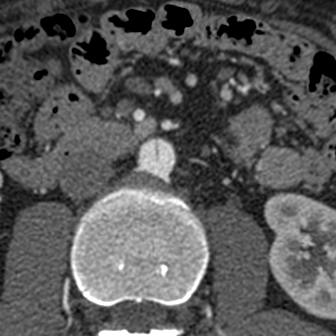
Axial CT angiography image of the abdomen.
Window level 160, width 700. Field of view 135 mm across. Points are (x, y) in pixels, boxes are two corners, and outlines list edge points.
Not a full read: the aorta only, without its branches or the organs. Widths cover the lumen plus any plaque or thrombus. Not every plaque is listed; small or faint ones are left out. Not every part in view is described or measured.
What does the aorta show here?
[{"segment": "abdominal aorta", "location": "(141, 141)-(173, 175)", "finding": "dissection, with two lumens", "size": "14 x 13 mm", "true lumen": "outline (160, 141) (173, 154) (170, 169) (164, 175) (153, 170) (156, 144)", "false lumen": "outline (150, 142) (155, 145) (151, 171) (141, 165) (144, 158) (142, 148), on the right side, near 360 HU"}]